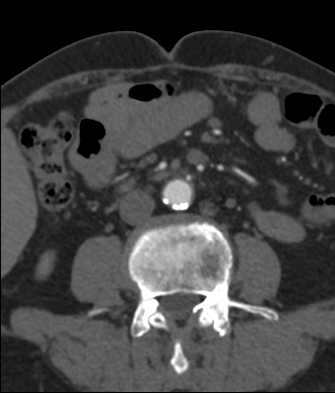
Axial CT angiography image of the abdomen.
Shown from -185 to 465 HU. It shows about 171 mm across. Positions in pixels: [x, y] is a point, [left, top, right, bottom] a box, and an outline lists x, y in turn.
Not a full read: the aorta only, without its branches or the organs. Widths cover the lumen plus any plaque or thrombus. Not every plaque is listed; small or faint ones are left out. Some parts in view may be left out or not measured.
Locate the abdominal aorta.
[160, 177, 195, 210].
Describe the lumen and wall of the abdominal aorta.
Contrast-filled lumen: about 290 HU.
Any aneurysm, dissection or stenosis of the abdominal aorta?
Single lumen, without aneurysm or stenosis.
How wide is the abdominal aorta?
19 x 17 mm.